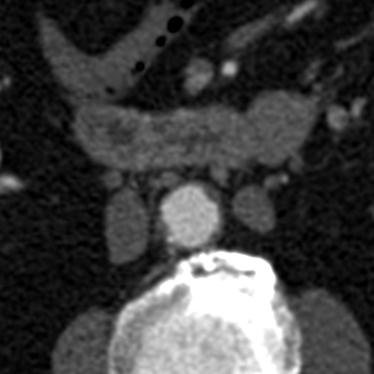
CT angiography of the abdomen, axial slice.
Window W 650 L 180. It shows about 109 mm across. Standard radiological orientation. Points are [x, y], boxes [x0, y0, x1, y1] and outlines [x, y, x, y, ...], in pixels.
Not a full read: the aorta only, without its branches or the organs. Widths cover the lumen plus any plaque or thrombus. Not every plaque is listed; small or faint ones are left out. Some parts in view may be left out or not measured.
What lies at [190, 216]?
Contrast-filled lumen of the abdominal aorta.
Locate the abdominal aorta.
Outline [184, 182, 205, 184, 217, 196, 221, 227, 203, 247, 170, 243, 160, 224, 160, 206, 165, 196].
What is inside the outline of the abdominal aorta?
Contrast-filled lumen: about 290 HU.
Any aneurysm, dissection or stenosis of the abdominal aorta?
Not aneurysmal, dissected or narrowed.
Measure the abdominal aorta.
20 x 18 mm.